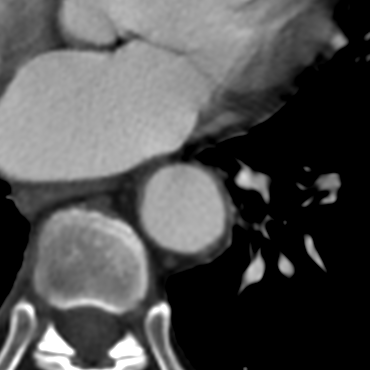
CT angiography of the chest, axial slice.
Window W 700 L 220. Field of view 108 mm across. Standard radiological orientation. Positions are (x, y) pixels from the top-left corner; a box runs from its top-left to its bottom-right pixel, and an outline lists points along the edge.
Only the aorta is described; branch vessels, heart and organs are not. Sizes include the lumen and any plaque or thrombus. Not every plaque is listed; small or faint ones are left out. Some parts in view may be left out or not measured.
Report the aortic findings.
Descending thoracic aorta outline (167, 165) (204, 169) (216, 181) (223, 197) (223, 232) (204, 254) (167, 249) (155, 242) (141, 223) (144, 186) (160, 167): not aneurysmal, dissected or narrowed, 27 x 25 mm.